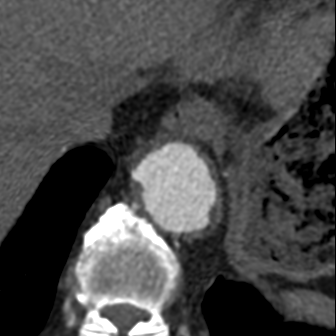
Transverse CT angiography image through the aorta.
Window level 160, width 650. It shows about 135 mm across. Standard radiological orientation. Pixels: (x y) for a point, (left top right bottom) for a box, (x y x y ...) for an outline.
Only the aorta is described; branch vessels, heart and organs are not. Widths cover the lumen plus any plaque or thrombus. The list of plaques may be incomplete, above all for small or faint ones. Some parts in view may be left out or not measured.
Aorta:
Aorta (132 134 221 240): wider than usual, short axis about 34 mm (oblique cut). Patent lumen: outline (167 144 189 146 203 161 215 188 215 199 206 213 208 221 200 228 176 232 162 227 145 208 145 189 142 183 132 176 132 171 149 154), near 290 HU. Non-calcified wall material: (138 190), on the right side; (157 144), along the right anterior wall.
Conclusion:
Mild dilatation of the aorta. Non-calcified plaque or thrombus.